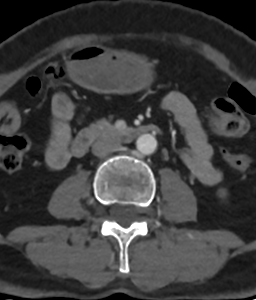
Transverse CT angiogram image through the abdomen.
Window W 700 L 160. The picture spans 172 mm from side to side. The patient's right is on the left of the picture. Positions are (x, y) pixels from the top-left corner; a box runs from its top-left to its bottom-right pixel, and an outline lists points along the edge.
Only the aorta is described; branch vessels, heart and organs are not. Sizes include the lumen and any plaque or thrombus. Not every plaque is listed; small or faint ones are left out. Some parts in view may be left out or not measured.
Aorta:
Abdominal aorta (137, 134)-(155, 153): no aneurysm, dissection or stenosis, measuring 14 by 13 mm.
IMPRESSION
No aneurysm, dissection or stenosis here.